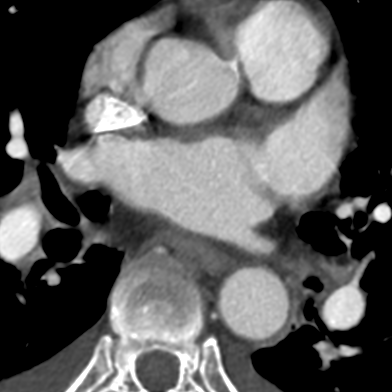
CT angiography of the chest, axial slice.
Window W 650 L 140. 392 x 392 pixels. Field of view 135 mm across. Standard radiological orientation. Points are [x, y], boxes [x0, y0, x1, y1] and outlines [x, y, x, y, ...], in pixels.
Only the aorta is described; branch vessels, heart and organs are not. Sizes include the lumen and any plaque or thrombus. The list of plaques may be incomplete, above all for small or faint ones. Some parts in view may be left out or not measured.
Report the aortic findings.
[{"segment": "proximal ascending aorta", "location": "[144, 39, 234, 122]", "finding": "no aneurysm, dissection or stenosis", "size": "measuring 32 by 26 mm", "lumen": "near 280 HU"},
{"segment": "descending aorta", "location": "[221, 269, 286, 338]", "finding": "single lumen, without aneurysm or stenosis", "size": "about 24 mm across"}]